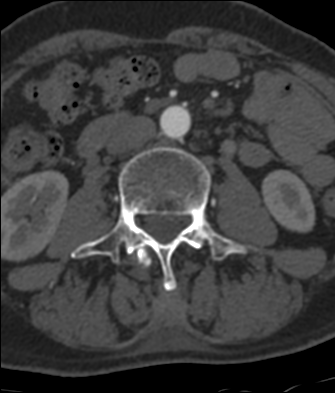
Transverse CT angiography image through the abdomen.
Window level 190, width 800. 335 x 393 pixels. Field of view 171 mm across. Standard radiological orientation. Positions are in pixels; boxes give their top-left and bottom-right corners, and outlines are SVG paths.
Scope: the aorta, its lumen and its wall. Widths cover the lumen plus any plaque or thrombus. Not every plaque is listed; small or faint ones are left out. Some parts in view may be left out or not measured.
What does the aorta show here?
Abdominal aorta: x1=161 y1=107 x2=189 y2=137
- finding: not aneurysmal, dissected or narrowed
- size: 16 x 15 mm
- patent lumen: near 330 HU